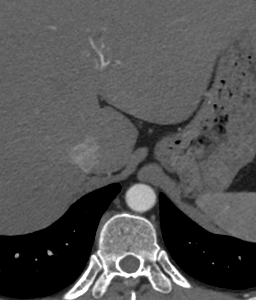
CT angiogram of the chest, axial slice.
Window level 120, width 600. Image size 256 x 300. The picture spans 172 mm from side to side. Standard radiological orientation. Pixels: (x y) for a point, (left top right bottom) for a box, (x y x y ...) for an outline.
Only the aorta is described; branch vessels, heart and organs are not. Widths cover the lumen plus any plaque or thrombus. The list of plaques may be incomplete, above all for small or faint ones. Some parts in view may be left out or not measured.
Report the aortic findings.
[{"segment": "descending thoracic aorta", "location": "outline (138 184 147 186 153 194 152 203 142 210 133 208 127 199 129 190)", "finding": "unremarkable", "size": "about 18 mm across"}]